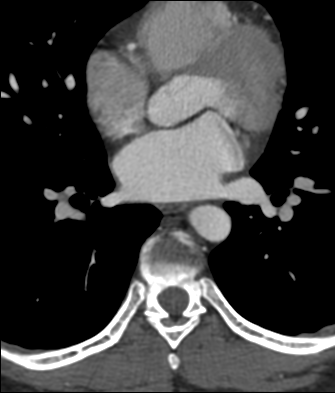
Transverse CT angiography image through the chest.
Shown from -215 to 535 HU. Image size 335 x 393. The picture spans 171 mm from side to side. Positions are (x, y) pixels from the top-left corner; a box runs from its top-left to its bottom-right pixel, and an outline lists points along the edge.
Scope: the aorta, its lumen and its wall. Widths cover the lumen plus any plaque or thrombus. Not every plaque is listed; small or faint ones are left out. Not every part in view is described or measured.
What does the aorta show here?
Proximal ascending aorta (148, 77)-(205, 125): normal, about 21 mm wide, cut at a slant.
Descending aorta (193, 207)-(228, 239): unremarkable, about 16 mm wide, cut at a slant.